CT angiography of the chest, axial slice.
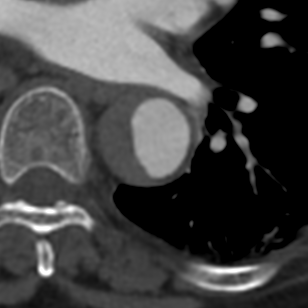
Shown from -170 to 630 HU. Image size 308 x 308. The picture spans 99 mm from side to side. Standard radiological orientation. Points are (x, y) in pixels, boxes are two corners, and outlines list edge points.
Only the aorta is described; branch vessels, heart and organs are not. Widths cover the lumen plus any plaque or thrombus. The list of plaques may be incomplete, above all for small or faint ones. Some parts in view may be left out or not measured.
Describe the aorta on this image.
Descending aorta: (106, 96)-(189, 176)
- finding: dissection
- size: measuring 27 by 26 mm
- true lumen: outline (155, 98) (170, 102) (185, 117) (189, 128) (183, 159) (164, 176) (150, 176) (146, 172) (133, 144) (131, 118) (142, 102), on the left side, near 330 HU
- false lumen: outline (134, 96) (143, 97) (130, 118) (130, 125) (135, 155) (145, 167) (144, 176) (121, 170) (106, 148) (106, 124) (110, 116) (121, 102), on the right side, about 70 HU